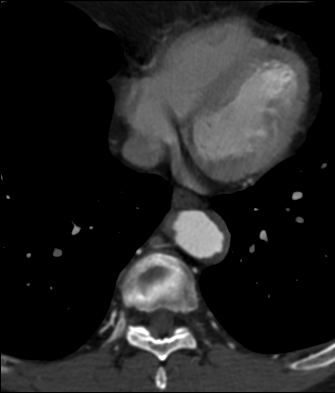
Axial CT angiogram image of the chest.
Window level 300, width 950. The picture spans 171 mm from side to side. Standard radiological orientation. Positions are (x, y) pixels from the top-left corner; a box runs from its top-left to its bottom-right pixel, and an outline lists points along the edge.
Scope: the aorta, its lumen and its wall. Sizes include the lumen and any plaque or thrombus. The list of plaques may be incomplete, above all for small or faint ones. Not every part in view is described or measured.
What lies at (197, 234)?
Patent lumen of the descending thoracic aorta.
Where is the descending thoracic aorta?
(177, 212)-(220, 256).
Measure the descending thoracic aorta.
Short axis about 19 mm (oblique cut).
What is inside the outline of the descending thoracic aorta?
Patent lumen: near 480 HU.
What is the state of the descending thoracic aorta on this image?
No aneurysm, dissection or stenosis.